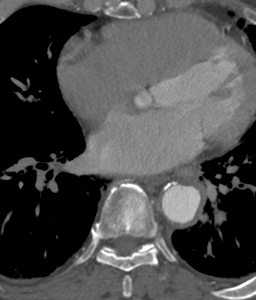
CT angiography of the chest, axial slice.
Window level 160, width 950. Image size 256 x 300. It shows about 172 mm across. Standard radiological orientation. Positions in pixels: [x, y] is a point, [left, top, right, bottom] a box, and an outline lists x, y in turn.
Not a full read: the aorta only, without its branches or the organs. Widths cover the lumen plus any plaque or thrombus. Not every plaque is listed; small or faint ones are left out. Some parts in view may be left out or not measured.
FINDINGS
Descending aorta [163, 182, 203, 225]: no aneurysm, dissection or stenosis, diameter about 29 mm. Contrast-filled lumen: outline [182, 187, 192, 187, 199, 195, 199, 200, 192, 217, 182, 222, 170, 218, 163, 208, 165, 193, 171, 189, 179, 189]. Non-calcified wall material: outline [180, 182, 192, 182, 196, 184, 203, 193, 203, 205, 200, 214, 198, 218, 189, 225, 177, 225, 172, 222, 177, 221, 182, 223, 190, 220, 197, 209, 200, 195, 192, 186, 181, 186, 179, 184], on the left side.
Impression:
No aneurysm, dissection or stenosis here. Non-calcified plaque or thrombus.